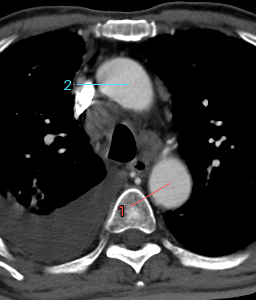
CT angiogram of the chest, axial slice.
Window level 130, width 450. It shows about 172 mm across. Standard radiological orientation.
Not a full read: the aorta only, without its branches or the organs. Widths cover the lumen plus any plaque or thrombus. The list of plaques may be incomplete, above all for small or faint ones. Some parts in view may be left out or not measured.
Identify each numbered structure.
1. Contrast-filled lumen of the descending aorta.
2. Contrast-filled lumen of the ascending aorta.
No aneurysm, dissection or stenosis here.